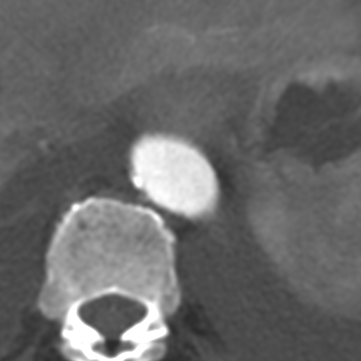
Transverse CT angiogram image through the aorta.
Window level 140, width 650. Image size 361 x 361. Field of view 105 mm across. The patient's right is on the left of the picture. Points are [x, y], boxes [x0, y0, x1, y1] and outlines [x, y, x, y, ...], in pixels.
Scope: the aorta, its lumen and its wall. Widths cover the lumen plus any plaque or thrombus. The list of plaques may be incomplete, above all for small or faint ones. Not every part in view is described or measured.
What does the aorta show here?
Aorta [128, 140, 214, 213]: no aneurysm, dissection or stenosis, about 19 mm wide, cut at a slant.